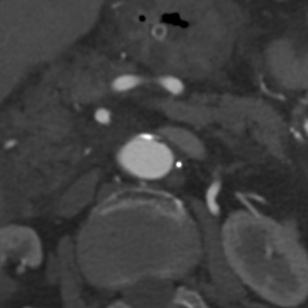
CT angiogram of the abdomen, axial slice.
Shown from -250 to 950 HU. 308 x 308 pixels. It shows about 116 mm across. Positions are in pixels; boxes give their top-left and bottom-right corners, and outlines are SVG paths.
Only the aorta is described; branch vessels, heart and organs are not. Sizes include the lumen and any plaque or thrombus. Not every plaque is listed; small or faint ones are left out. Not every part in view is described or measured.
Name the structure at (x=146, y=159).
Lumen of the abdominal aorta.
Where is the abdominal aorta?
Outline M137 135H153L171 151L173 166L164 175L142 178L130 173L119 162V151Z.
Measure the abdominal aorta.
About 16 mm wide, cut at a slant.
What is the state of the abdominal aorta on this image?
No aneurysm, dissection or stenosis.
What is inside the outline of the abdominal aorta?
Lumen: near 510 HU. Calcified plaque: (x=148, y=137), along the anterior wall.